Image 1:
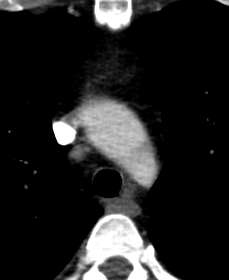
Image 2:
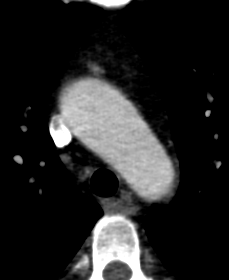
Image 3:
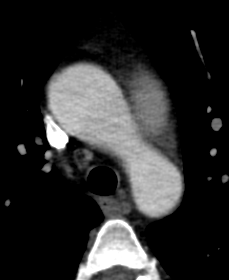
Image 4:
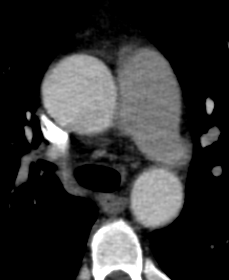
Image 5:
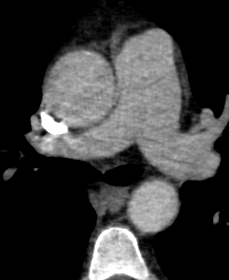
Axial CT series of the aorta from top to bottom.
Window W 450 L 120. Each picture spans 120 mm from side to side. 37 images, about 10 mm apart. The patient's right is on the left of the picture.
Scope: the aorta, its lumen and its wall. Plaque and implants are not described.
Images 1 to 5: ascending aorta, aortic arch and descending thoracic aorta.
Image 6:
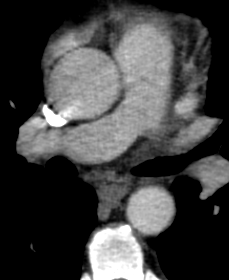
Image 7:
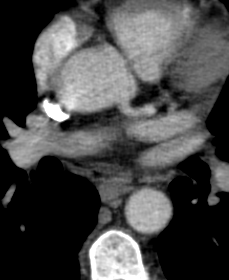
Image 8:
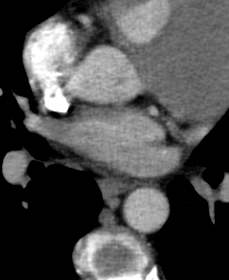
Images 6 to 8: ascending aorta and descending thoracic aorta.
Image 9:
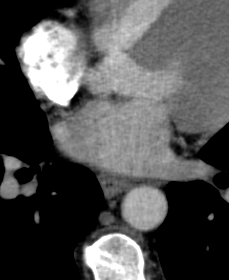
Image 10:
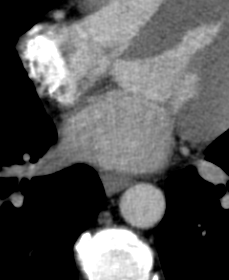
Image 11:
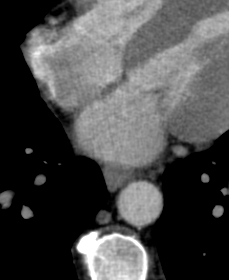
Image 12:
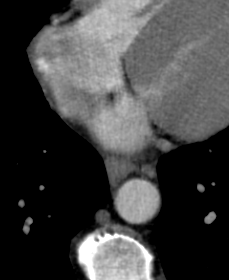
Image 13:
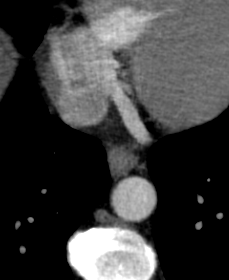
Images 9 to 13: proximal ascending aorta and descending thoracic aorta.
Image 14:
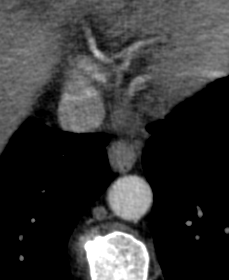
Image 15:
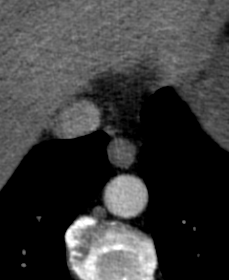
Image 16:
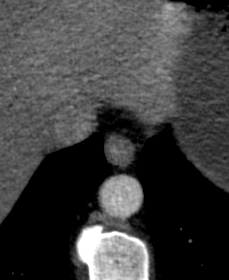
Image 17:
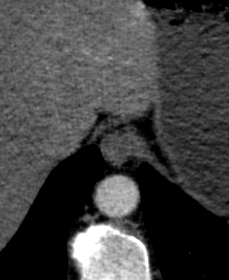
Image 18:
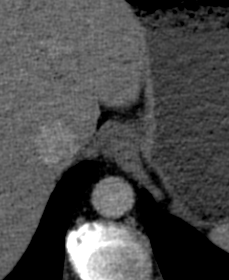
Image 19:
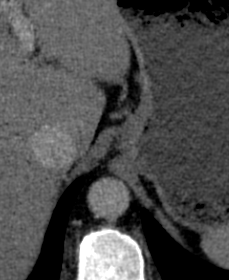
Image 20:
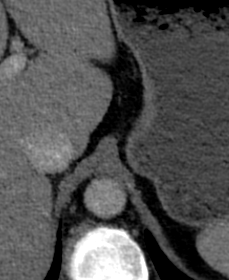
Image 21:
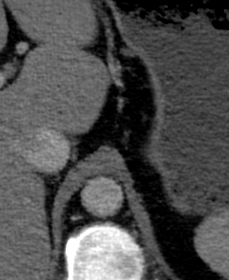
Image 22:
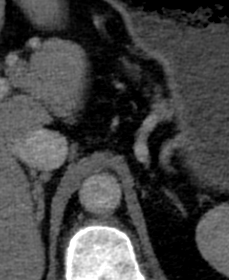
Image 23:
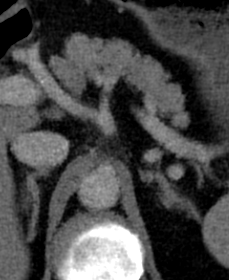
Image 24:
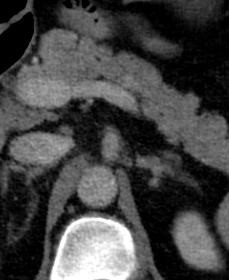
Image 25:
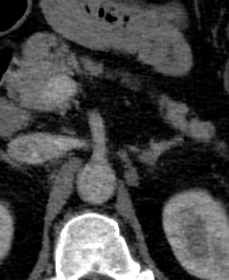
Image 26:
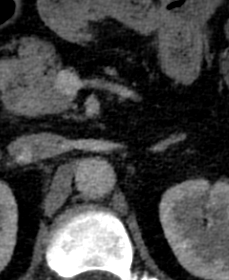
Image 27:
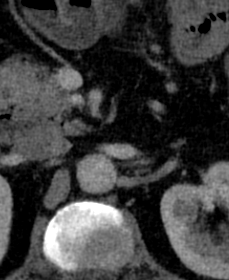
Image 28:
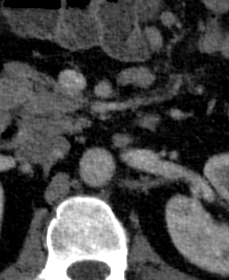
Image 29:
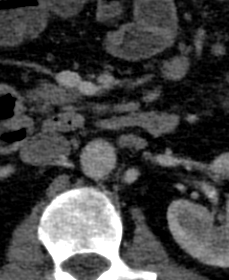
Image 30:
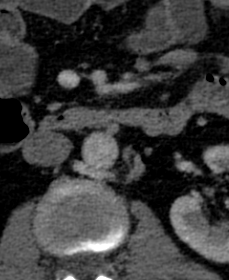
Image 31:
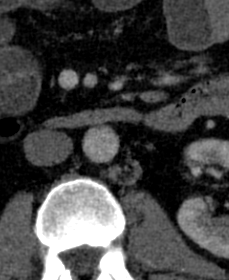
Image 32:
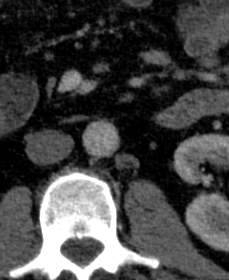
Images 29 to 32: abdominal aorta.
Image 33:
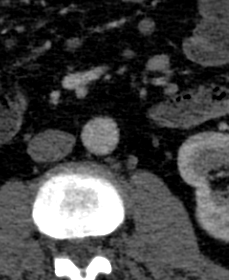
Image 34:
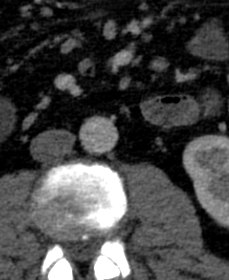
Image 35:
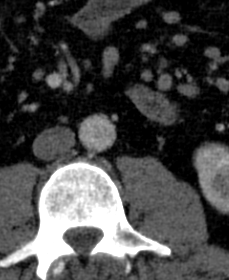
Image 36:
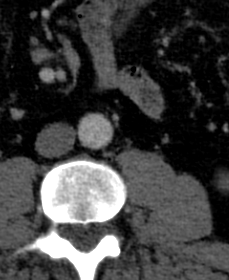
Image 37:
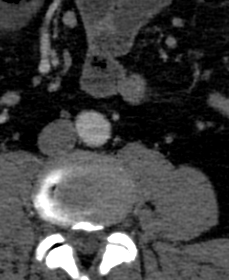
Images 33 to 37: abdominal aorta and aortic bifurcation.
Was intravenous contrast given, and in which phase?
Contrast-enhanced, arterial phase. Attenuation in the aorta is near 150 HU.
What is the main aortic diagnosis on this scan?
Normal aorta of an adult under 30.